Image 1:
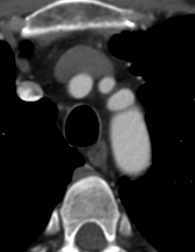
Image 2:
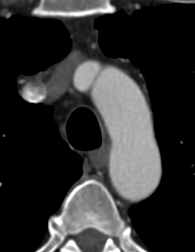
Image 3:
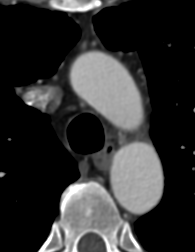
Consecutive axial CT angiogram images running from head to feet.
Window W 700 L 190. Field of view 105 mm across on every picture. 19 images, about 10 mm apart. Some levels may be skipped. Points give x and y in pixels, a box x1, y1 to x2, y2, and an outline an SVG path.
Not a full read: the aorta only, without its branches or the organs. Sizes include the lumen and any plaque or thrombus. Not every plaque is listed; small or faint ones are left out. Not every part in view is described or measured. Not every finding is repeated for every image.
Image 3. Ascending aorta x1=70 y1=52 x2=142 y2=129: no aneurysm, dissection or stenosis, seen along its length, about 27 mm in width. Descending aorta x1=110 y1=143 x2=162 y2=213: no aneurysm, dissection or stenosis, about 28 mm wide, cut at a slant.
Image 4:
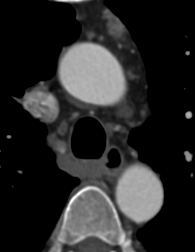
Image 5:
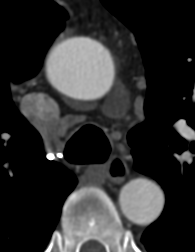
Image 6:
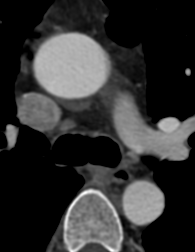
Image 5. Ascending aorta x1=47 y1=37 x2=113 y2=99: borderline calibre; not dissected or narrowed, 37 x 33 mm. Descending aorta x1=120 y1=179 x2=163 y2=223: single lumen, without aneurysm or stenosis, measuring 24 by 23 mm.
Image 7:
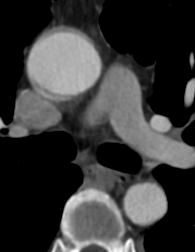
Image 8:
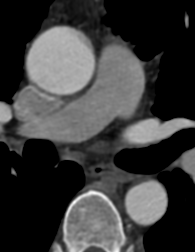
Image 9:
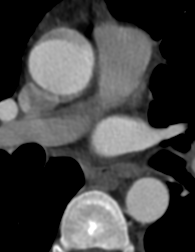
Image 9. Ascending aorta x1=29 y1=29 x2=93 y2=94: slightly wide (borderline), with no dissection or stenosis, diameter about 35 mm. Descending aorta x1=127 y1=178 x2=167 y2=222: single lumen, without aneurysm or stenosis, diameter about 23 mm.
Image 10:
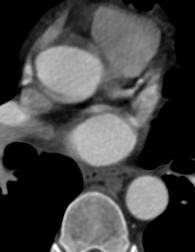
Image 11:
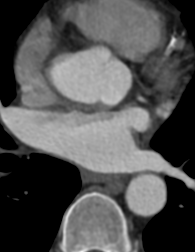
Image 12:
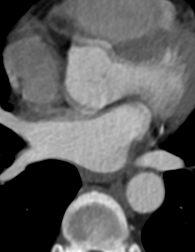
Image 11. Proximal ascending aorta x1=51 y1=47 x2=131 y2=104: single lumen, without aneurysm or stenosis, about 30 mm wide, cut at a slant. Descending aorta x1=127 y1=174 x2=164 y2=214: single lumen, without aneurysm or stenosis, 23 x 20 mm.
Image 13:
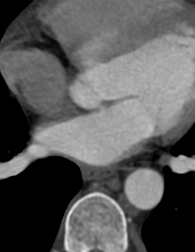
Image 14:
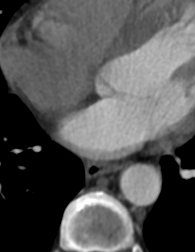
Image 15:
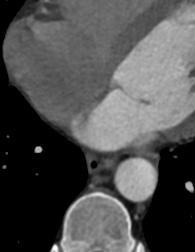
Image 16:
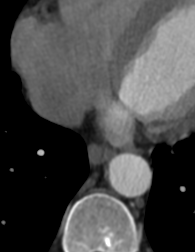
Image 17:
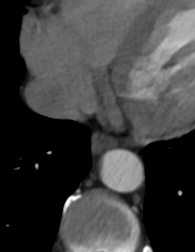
Image 16. Descending aorta x1=109 y1=154 x2=151 y2=195: not aneurysmal, dissected or narrowed, measuring 24 by 22 mm.
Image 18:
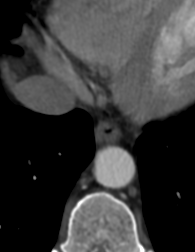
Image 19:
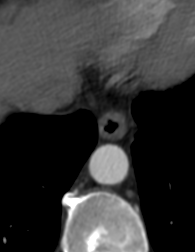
Image 18. Aorta x1=95 y1=148 x2=133 y2=187: no aneurysm, dissection or stenosis, about 21 mm across.
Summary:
Borderline calibre of the ascending aorta, seen from images 5 to 9. No dissection or stenosis on these images.